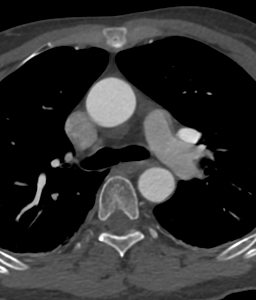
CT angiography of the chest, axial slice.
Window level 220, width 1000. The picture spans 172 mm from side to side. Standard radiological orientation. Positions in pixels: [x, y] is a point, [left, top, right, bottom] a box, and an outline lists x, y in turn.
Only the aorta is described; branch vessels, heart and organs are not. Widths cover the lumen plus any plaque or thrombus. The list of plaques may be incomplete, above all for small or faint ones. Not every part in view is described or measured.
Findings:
Ascending aorta outline [109, 77, 120, 79, 130, 86, 135, 96, 135, 107, 131, 115, 123, 122, 114, 126, 102, 126, 89, 118, 86, 109, 86, 99, 91, 88, 96, 83]: no aneurysm, dissection or stenosis, about 34 mm across.
Descending thoracic aorta outline [152, 167, 163, 168, 173, 177, 174, 187, 161, 201, 151, 201, 147, 199, 138, 188, 140, 176, 147, 169]: no aneurysm, dissection or stenosis, about 24 mm across.
Conclusion:
No aneurysm, dissection or stenosis here.